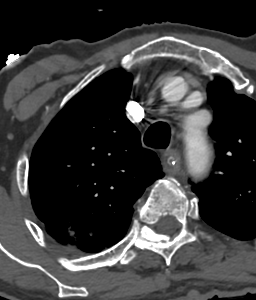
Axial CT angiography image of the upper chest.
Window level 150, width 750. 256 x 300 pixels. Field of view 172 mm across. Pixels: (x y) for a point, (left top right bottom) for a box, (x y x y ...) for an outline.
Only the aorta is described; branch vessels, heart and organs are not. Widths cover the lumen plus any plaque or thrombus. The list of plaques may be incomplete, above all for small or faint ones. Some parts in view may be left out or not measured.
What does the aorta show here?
Aortic arch: (186 115 207 172)
- finding: no aneurysm, dissection or stenosis
- size: only partly in this plane